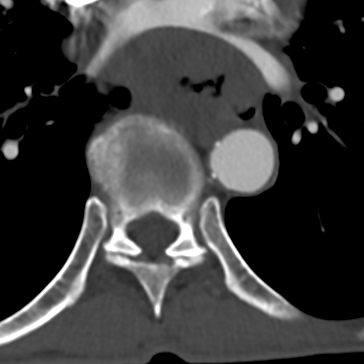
Axial CT angiogram image of the chest.
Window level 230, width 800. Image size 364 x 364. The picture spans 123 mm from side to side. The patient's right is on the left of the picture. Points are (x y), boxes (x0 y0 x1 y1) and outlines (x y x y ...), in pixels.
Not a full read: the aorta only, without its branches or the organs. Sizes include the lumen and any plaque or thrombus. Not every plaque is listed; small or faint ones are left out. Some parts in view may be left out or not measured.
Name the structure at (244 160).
Contrast-filled lumen of the descending thoracic aorta.
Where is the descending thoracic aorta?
Outline (238 129 261 133 278 150 278 169 272 183 263 190 234 190 210 176 213 144).
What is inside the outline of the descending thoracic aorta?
Contrast-filled lumen: near 370 HU.
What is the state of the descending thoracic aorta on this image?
No aneurysm, dissection or stenosis.
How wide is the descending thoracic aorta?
Diameter about 23 mm.